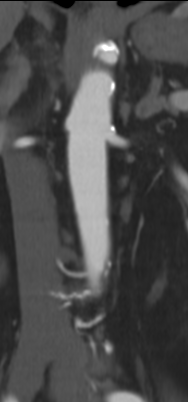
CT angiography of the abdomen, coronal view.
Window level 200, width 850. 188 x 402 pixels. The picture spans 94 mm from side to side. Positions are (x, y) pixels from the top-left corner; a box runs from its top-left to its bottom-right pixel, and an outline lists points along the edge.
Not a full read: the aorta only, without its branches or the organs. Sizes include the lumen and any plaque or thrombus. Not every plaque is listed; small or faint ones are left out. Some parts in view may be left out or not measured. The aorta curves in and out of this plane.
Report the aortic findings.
Aorta from the diaphragm to the abdominal part outline (96, 43) (115, 43) (118, 56) (108, 69) (114, 82) (109, 124) (116, 129) (110, 144) (105, 145) (109, 237) (105, 256) (109, 262) (99, 278) (98, 287) (92, 287) (84, 276) (84, 250) (68, 175) (66, 125) (82, 75) (85, 70) (97, 66) (97, 58) (91, 56): no aneurysm, dissection or stenosis, up to about 22 mm wide on this picture. Calcified plaque: (106, 48); (112, 87); (112, 128).